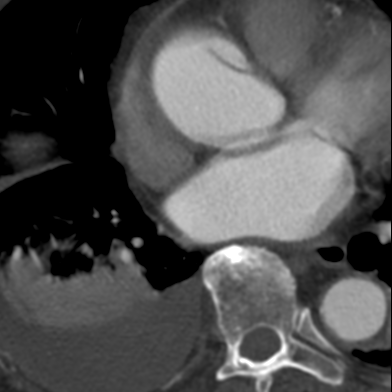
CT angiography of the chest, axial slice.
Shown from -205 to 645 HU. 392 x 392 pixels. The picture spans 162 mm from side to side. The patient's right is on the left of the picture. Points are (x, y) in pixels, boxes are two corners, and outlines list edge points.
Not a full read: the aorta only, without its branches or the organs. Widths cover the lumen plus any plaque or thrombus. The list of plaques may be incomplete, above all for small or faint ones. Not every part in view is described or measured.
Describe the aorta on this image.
[{"segment": "ascending aorta", "location": "outline (178, 25) (201, 25) (219, 33) (242, 53) (250, 72) (284, 100) (281, 118) (274, 126) (274, 134) (267, 141) (258, 142) (250, 149) (224, 149) (203, 141) (174, 141) (157, 131) (147, 119) (136, 92) (139, 51) (149, 36)", "finding": "aneurysmal", "size": "about 46 mm wide, cut at a slant", "lumen": "(217, 116), about 380 HU", "non-calcified wall material": "outline (178, 25) (201, 25) (217, 33) (209, 37) (200, 34) (180, 35) (166, 43) (154, 58) (151, 85) (156, 100) (174, 126) (191, 138) (190, 142) (174, 141) (157, 131) (144, 115) (136, 92) (139, 74) (137, 58) (142, 45) (154, 33), on the right side"},
{"segment": "descending thoracic aorta", "location": "outline (344, 279) (368, 281) (383, 293) (385, 313) (380, 327) (373, 334) (362, 338) (343, 338) (332, 327) (321, 322) (319, 304)", "finding": "not aneurysmal, dissected or narrowed", "size": "28 x 25 mm"}]